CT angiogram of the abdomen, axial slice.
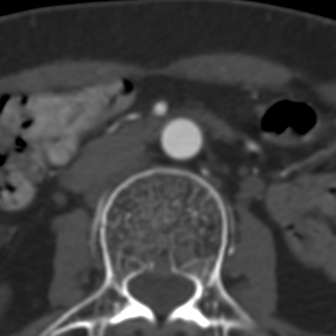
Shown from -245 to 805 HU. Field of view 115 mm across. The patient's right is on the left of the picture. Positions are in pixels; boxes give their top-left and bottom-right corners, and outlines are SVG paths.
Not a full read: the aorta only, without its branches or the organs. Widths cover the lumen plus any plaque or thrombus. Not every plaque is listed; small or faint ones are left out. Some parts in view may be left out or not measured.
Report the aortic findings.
Abdominal aorta x1=161 y1=120 x2=201 y2=158: unremarkable, about 14 mm across.